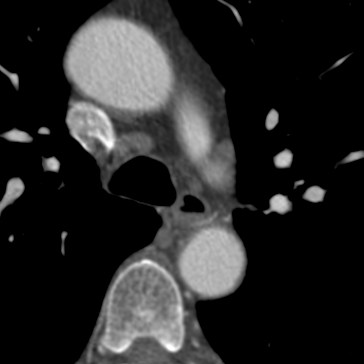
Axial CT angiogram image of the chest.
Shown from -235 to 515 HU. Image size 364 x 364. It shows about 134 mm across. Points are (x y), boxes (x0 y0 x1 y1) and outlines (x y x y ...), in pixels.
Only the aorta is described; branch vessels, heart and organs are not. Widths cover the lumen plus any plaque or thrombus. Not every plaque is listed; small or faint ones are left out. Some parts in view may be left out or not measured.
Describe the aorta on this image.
Ascending aorta (67 19 172 109): not aneurysmal, dissected or narrowed, short axis about 31 mm (oblique cut).
Descending aorta (180 227 243 295): single lumen, without aneurysm or stenosis, measuring 25 by 23 mm. Contrast-filled lumen: near 290 HU.